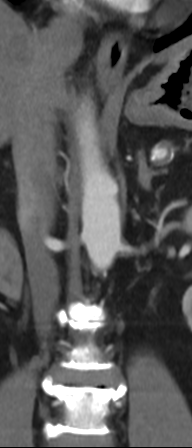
Coronal CT angiography reformat of the abdominal aorta.
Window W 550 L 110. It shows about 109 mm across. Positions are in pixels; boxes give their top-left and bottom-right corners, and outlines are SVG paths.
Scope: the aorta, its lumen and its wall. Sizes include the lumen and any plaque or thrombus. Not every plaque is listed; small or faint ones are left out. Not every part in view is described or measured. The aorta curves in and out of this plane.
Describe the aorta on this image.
Abdominal aorta x1=80 y1=120 x2=119 y2=267: single lumen, without aneurysm or stenosis, greatest width here about 21 mm.